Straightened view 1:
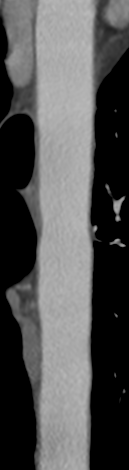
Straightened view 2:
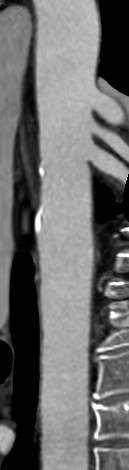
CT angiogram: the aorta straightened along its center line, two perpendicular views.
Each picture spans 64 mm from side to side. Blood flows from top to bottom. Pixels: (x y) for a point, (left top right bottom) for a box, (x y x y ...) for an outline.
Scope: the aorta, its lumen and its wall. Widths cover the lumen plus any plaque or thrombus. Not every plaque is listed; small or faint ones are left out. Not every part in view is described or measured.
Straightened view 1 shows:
[{"segment": "aorta from the ascending part to the descending thoracic part", "location": "(36 0 94 469)", "finding": "no aneurysm, dissection or stenosis", "size": "up to about 28 mm wide on this picture"}]
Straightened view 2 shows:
[{"segment": "aorta from the ascending part to the descending thoracic part", "location": "(34 0 101 469)", "finding": "no aneurysm, dissection or stenosis", "size": "up to about 30 mm wide on this picture", "wall calcification": "(37 224); (41 171)"}]
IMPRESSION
No aneurysm, dissection or stenosis here. Atherosclerosis, with calcified plaque.